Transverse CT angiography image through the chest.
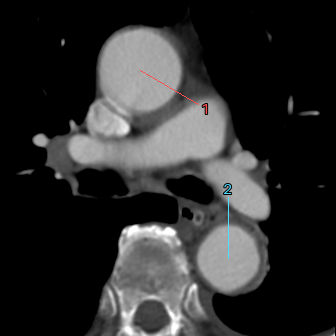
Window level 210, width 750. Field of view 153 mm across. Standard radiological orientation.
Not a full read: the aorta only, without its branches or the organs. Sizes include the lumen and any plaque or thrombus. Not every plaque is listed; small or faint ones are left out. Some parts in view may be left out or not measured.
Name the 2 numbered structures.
1. Lumen of the ascending aorta.
2. Lumen of the descending thoracic aorta.
Borderline calibre of the ascending aorta. Mild dilatation of the descending thoracic aorta. Atherosclerosis, with non-calcified plaque or thrombus.